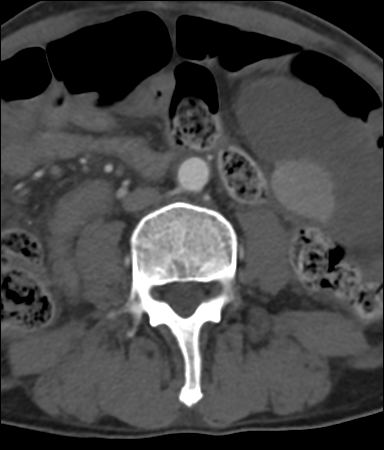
Axial CT angiography image of the abdomen.
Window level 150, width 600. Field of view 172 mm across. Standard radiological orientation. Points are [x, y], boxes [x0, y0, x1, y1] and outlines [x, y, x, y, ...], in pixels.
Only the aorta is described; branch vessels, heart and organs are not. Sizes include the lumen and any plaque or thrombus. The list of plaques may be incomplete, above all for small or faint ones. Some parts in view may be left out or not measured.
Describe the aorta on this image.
Abdominal aorta [179, 158, 207, 189]: not aneurysmal, dissected or narrowed, measuring 15 by 13 mm. Contrast-filled lumen: about 240 HU.